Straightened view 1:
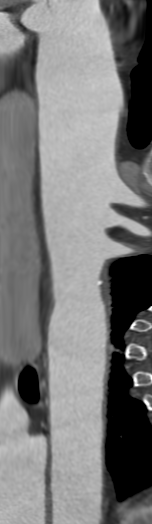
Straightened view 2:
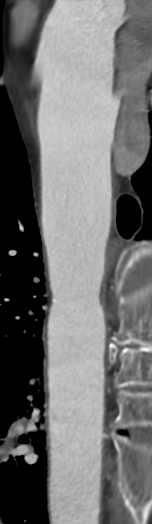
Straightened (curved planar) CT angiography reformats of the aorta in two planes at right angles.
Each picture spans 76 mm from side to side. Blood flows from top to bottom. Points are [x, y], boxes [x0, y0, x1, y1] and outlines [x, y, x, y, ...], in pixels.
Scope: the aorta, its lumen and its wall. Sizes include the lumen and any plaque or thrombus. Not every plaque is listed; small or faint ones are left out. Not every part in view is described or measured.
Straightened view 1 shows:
Aorta from the ascending part to the descending thoracic part: outline [35, 0, 98, 0, 122, 92, 113, 158, 116, 174, 132, 191, 124, 202, 110, 203, 117, 214, 115, 222, 103, 229, 110, 252, 99, 270, 105, 289, 106, 339, 98, 523, 53, 521, 48, 338, 56, 299, 41, 189, 36, 76, 40, 34, 21, 19]
- finding: wider than usual in the ascending part
- size: greatest width here about 41 mm
- non-calcified wall material: [102, 295], near 40 HU
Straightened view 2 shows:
Aorta from the ascending part to the descending thoracic part: outline [56, 0, 93, 0, 116, 28, 112, 38, 111, 94, 119, 96, 119, 106, 109, 149, 110, 221, 98, 290, 104, 347, 96, 523, 53, 523, 50, 505, 48, 324, 53, 305, 49, 295, 53, 290, 41, 218, 38, 111, 42, 81, 35, 63, 44, 24]
- finding: borderline in width in the ascending part, below aneurysm size; no dissection or stenosis
- size: greatest width here about 39 mm
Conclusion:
Mild dilatation of the ascending aorta. Borderline calibre of the ascending aorta. Atherosclerosis, with non-calcified plaque or thrombus.